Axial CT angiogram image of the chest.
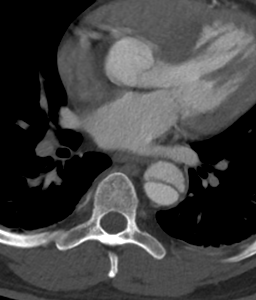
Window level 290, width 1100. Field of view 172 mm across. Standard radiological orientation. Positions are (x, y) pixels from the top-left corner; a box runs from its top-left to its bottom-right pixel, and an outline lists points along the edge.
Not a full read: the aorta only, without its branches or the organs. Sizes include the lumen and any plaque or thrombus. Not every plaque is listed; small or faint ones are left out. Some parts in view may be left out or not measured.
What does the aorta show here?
Descending aorta outline (158, 161) (172, 163) (181, 172) (183, 177) (184, 190) (172, 203) (164, 205) (156, 205) (146, 194) (144, 188) (144, 174) (146, 170) (152, 163): dissected, with a true and a false lumen, measuring 30 by 27 mm. True lumen: outline (144, 176) (171, 186) (178, 193) (178, 197) (172, 203) (164, 205) (160, 205) (153, 201) (146, 194) (144, 184) (147, 181), along the posterior wall. False lumen: outline (158, 161) (172, 163) (181, 172) (183, 177) (182, 183) (184, 185) (184, 190) (182, 192) (172, 183) (158, 179) (155, 180) (144, 174) (152, 163), on the anterior side, about 370 HU.